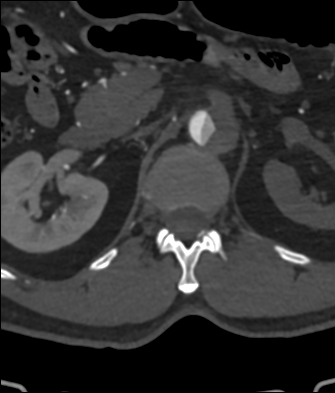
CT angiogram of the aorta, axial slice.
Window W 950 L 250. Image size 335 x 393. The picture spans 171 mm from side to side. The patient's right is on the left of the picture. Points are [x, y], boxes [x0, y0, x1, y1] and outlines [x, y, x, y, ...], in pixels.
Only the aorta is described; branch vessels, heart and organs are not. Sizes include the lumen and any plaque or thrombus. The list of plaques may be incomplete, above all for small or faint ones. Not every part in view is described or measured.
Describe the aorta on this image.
[{"segment": "aorta", "location": "[189, 107, 239, 152]", "finding": "dissected, with a true and a false lumen", "size": "26 x 24 mm", "true lumen": "outline [201, 110, 206, 112, 214, 127, 203, 144, 199, 144, 191, 136, 189, 130, 191, 117], on the right side", "false lumen": "[225, 130], on the left side, near 60 HU"}]